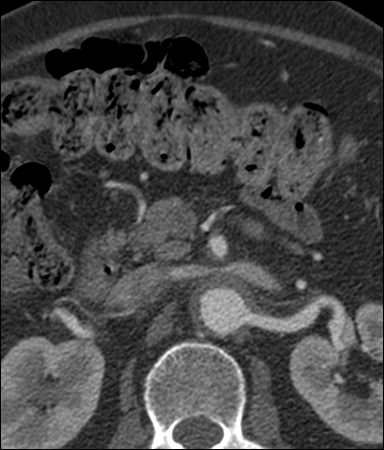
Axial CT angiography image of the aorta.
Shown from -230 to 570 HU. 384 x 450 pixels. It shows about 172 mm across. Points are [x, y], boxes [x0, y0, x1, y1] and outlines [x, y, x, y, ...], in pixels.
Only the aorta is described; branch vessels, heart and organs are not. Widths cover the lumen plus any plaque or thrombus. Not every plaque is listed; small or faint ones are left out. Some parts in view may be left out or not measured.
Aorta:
Aorta [192, 276, 258, 335]: dissection, diameter about 28 mm. True lumen: [223, 307]. False lumen: outline [216, 276, 227, 276, 242, 282, 248, 288, 252, 302, 246, 302, 231, 288, 207, 290, 200, 296, 200, 317, 211, 329, 211, 332, 207, 332, 192, 314, 192, 299, 203, 282], along the right anterior wall, about 60 HU.
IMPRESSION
Dissection of the aorta.